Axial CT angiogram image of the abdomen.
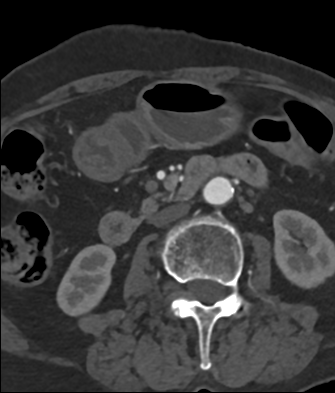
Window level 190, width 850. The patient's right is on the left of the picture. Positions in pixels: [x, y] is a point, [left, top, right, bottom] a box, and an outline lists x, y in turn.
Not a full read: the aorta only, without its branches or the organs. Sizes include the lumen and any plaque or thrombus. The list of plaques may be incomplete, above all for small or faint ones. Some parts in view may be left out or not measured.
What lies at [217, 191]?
Contrast-filled lumen of the abdominal aorta.
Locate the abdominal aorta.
[204, 177, 233, 203].
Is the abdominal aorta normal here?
No aneurysm, dissection or stenosis.
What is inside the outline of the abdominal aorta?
Contrast-filled lumen: about 410 HU. Calcified plaque: [232, 190], along the left wall.